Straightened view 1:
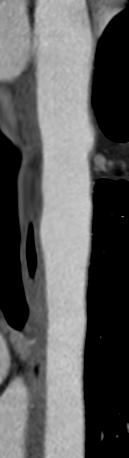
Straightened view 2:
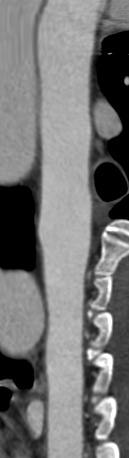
Straightened (curved planar) CT angiography reformats of the aorta in two planes at right angles.
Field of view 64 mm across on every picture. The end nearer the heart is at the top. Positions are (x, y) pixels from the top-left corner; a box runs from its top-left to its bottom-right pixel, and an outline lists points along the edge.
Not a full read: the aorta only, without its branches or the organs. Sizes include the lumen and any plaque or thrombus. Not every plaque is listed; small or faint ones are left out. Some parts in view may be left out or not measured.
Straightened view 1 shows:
Aorta from the ascending part to the descending thoracic part outline (37, 0) (84, 0) (86, 29) (92, 38) (84, 101) (92, 139) (85, 156) (90, 210) (78, 356) (81, 457) (47, 457) (46, 453) (50, 321) (41, 236) (46, 194): unremarkable, greatest width here about 25 mm.
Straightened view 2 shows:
Aorta from the ascending part to the descending thoracic part outline (49, 0) (79, 0) (97, 20) (85, 72) (89, 125) (85, 184) (90, 213) (79, 308) (80, 457) (50, 457) (49, 451) (50, 381) (47, 366) (51, 312) (45, 251) (40, 236) (45, 152) (43, 98) (40, 96) (43, 92) (39, 92) (44, 85) (39, 23) (45, 16): normal, up to about 26 mm wide on this picture.
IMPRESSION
Normal aorta here.